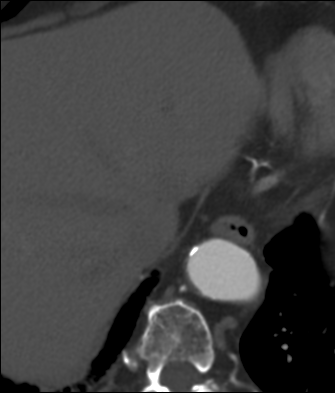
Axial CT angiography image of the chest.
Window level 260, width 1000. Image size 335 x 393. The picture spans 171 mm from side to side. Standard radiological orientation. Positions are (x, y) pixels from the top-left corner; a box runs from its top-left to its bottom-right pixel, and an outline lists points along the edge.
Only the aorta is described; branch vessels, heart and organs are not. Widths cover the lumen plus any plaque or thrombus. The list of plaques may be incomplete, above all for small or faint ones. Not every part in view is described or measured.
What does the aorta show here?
Descending thoracic aorta (187, 238)-(260, 300): mildly dilated, about 31 mm wide, cut at a slant. Calcified plaque: (194, 250), along the right anterior wall.